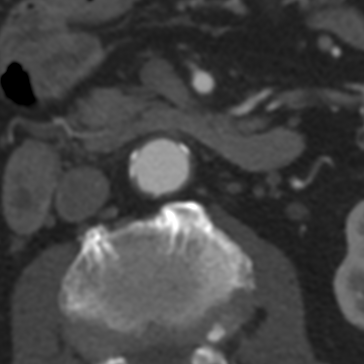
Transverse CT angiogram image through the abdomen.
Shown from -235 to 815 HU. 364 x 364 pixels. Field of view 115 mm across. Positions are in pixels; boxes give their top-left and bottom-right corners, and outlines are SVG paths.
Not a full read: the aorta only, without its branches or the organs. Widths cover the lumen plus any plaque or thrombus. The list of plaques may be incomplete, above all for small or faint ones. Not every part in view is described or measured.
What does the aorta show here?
Abdominal aorta x1=130 y1=142 x2=186 y2=190: not aneurysmal, dissected or narrowed, measuring 19 by 16 mm.